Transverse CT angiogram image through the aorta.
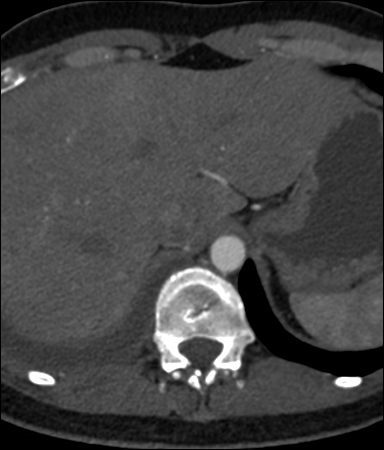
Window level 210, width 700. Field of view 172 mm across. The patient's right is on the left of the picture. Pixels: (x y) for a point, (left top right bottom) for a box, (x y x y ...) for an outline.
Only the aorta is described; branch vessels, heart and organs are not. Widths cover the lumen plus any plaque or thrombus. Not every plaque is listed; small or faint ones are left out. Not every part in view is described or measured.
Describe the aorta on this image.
Aorta: outline (221 237 234 237 242 243 242 260 230 270 219 269 213 263 212 247)
- finding: normal
- size: diameter about 15 mm
- patent lumen: near 310 HU